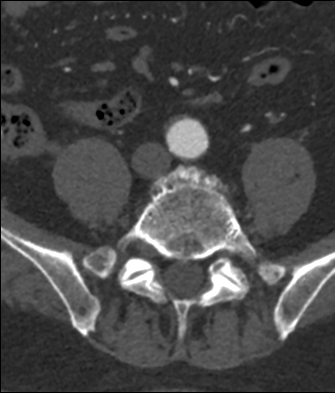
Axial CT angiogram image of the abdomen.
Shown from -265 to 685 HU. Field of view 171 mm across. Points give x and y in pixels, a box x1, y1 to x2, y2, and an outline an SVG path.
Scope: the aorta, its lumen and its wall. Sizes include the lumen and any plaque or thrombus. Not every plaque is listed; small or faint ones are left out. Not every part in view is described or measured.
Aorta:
Abdominal aorta x1=165 y1=114 x2=207 y2=158: single lumen, without aneurysm or stenosis, measuring 25 by 20 mm. Non-calcified plaque or thrombus: (x=176, y=118), on the right anterior side.
Summary:
No aneurysm, dissection or stenosis here. Atherosclerosis, with non-calcified plaque or thrombus.